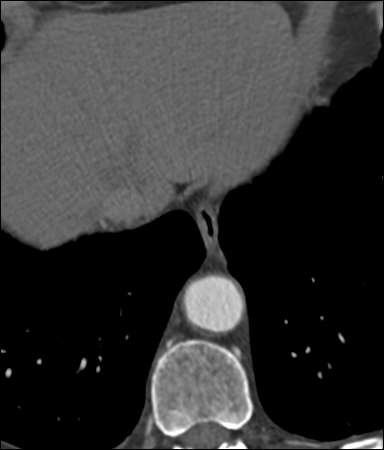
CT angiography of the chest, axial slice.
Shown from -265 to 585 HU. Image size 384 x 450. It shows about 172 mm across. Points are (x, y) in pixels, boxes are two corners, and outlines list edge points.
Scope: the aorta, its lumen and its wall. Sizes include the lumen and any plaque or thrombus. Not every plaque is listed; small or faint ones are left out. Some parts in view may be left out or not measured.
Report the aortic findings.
Descending thoracic aorta: (185, 276)-(245, 336)
- finding: no aneurysm, dissection or stenosis
- size: diameter about 27 mm
- contrast-filled lumen: about 360 HU
- non-calcified plaque or thrombus: outline (193, 324) (214, 332) (226, 330) (226, 333) (218, 336) (206, 335) (198, 332), along the posterior wall